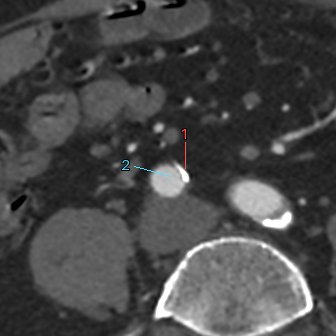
Transverse CT angiography image through the lower abdomen.
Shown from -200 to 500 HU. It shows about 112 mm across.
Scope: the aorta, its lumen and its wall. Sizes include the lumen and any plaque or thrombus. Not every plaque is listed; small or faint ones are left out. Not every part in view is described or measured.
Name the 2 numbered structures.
1. Calcified plaque in the right iliac artery.
2. Lumen of the right iliac artery.
No dissection or stenosis here. Atherosclerosis, with calcified plaque.